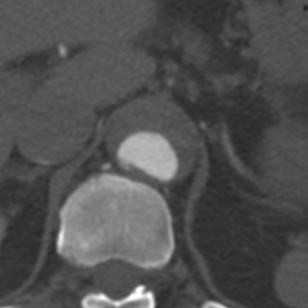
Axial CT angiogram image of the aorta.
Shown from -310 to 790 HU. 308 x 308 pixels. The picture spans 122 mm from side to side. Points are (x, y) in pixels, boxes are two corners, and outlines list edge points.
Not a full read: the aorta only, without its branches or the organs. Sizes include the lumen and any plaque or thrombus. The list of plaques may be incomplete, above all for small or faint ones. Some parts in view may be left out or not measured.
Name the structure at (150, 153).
Lumen of the aorta.
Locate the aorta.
(112, 105)-(203, 179).
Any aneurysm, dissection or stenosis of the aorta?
Non-enhancing thickening of the wall that narrows the lumen.
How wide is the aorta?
Measuring 36 by 29 mm.
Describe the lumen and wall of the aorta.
Lumen: outline (141, 131) (156, 132) (167, 139) (177, 160) (177, 169) (170, 179) (153, 177) (117, 157) (120, 143) (127, 136), on the right posterior side, 40% of the cross-section, near 460 HU. Wall thickening: outline (134, 105) (170, 105) (186, 114) (201, 138) (203, 156) (194, 165) (185, 165) (173, 139) (155, 126) (149, 130) (128, 131) (121, 140) (114, 138) (112, 124) (115, 119), on the left anterior side.